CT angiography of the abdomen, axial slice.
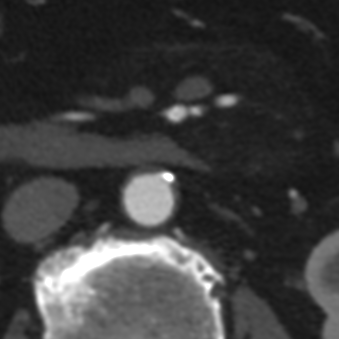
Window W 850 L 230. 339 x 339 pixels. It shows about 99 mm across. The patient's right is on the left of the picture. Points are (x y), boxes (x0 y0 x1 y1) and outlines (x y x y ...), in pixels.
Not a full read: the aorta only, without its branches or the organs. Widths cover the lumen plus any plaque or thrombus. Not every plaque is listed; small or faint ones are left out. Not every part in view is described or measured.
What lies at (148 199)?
Contrast-filled lumen of the abdominal aorta.
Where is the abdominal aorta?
(123 172 172 224).
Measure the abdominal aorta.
About 15 mm across.
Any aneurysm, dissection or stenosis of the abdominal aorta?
No aneurysm, dissection or stenosis.
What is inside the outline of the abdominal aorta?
Contrast-filled lumen: about 410 HU. Calcified plaque: (168 176), along the left anterior wall.